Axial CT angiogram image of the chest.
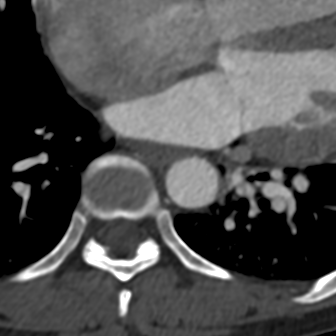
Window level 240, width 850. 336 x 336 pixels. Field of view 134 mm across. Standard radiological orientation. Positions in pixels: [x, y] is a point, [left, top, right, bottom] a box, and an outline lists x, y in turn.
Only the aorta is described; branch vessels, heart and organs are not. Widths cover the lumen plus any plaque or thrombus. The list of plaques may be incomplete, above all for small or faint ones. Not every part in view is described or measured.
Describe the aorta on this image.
Descending aorta outline [185, 158, 204, 160, 216, 171, 218, 187, 215, 196, 202, 206, 181, 206, 167, 191, 168, 170, 175, 161]: normal, 21 x 20 mm.